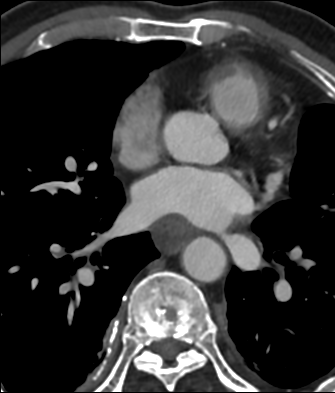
Axial CT angiogram image of the chest.
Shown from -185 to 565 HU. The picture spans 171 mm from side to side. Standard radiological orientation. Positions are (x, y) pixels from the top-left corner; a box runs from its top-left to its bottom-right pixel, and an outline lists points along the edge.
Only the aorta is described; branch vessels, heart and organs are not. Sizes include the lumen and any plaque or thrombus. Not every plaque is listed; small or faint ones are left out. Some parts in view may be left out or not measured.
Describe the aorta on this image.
Proximal ascending aorta: (164, 113)-(227, 163)
- finding: single lumen, without aneurysm or stenosis
- size: about 26 mm wide, cut at a slant
Descending aorta: (185, 238)-(224, 279)
- finding: no aneurysm, dissection or stenosis
- size: diameter about 21 mm